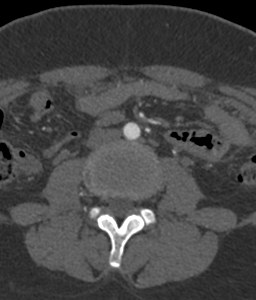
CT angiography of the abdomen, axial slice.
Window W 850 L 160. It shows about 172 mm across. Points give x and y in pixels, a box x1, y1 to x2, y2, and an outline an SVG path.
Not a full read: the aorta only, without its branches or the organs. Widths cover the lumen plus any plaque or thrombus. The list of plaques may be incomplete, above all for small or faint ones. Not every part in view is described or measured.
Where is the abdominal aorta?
x1=124 y1=124 x2=138 y2=138.
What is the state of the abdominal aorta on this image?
Unremarkable.
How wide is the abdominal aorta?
Diameter about 10 mm.
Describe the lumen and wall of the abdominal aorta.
Lumen: about 370 HU.